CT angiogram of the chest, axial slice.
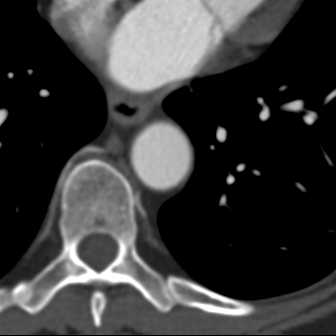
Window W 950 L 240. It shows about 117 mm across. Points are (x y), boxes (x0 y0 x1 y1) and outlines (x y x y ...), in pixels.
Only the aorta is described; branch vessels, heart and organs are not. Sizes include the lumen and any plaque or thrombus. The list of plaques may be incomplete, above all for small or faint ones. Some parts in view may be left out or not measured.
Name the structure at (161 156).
Patent lumen of the descending aorta.
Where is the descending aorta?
(132 122 190 188).
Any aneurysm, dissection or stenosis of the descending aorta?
No aneurysm, dissection or stenosis.
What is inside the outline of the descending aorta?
Patent lumen: about 450 HU.
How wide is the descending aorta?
Measuring 24 by 20 mm.